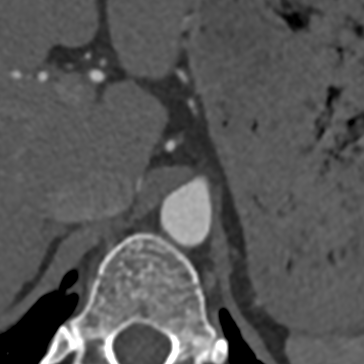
Axial CT angiogram image of the aorta.
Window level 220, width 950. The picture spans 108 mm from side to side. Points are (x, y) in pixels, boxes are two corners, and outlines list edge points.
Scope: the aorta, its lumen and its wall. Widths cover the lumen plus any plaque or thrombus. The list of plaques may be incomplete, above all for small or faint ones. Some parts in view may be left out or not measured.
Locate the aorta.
(163, 183)-(208, 243).
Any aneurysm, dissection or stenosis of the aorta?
Single lumen, without aneurysm or stenosis.
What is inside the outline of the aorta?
Contrast-filled lumen: about 370 HU.
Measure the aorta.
About 14 mm wide, cut at a slant.